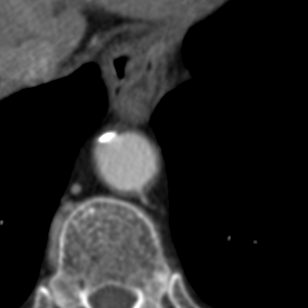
Transverse CT angiography image through the chest.
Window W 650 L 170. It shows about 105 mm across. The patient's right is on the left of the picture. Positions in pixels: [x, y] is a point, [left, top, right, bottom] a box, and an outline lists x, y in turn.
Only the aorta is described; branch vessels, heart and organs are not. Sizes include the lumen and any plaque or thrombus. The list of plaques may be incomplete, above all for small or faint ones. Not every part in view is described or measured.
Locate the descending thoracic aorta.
[97, 131, 155, 189].
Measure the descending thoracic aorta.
22 x 18 mm.
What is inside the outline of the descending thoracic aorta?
Lumen: about 280 HU. Calcified plaque: [105, 137], along the right anterior wall.
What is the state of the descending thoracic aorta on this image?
Single lumen, without aneurysm or stenosis.